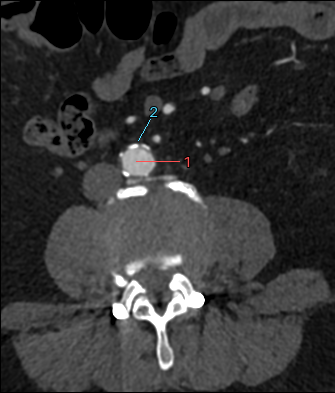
Axial CT angiography image of the abdomen.
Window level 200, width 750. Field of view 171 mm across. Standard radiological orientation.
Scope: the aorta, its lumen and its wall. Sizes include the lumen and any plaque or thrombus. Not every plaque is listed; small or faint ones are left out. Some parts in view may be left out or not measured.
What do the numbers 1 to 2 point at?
1. Lumen of the abdominal aorta.
2. Wall calcification in the abdominal aorta.
No aneurysm, dissection or stenosis here. Calcified plaque.